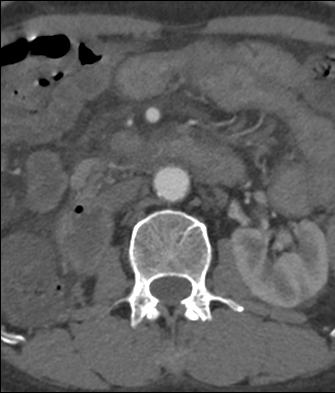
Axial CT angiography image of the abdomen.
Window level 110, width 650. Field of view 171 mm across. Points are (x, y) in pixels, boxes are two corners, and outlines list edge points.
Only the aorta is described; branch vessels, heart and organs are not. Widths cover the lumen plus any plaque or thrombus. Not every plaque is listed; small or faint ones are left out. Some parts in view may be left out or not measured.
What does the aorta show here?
Abdominal aorta: (155, 168)-(188, 199)
- finding: not aneurysmal, dissected or narrowed
- size: 18 x 16 mm
- contrast-filled lumen: near 240 HU